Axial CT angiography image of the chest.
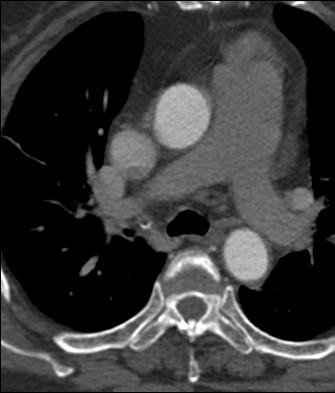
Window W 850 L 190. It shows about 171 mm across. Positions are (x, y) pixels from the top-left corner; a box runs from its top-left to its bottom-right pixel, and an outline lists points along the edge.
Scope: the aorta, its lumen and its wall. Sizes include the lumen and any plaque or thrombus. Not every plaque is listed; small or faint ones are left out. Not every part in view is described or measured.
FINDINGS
Ascending aorta (155, 84)-(209, 147): no aneurysm, dissection or stenosis, short axis about 28 mm (oblique cut).
Descending aorta (224, 229)-(269, 282): no aneurysm, dissection or stenosis, short axis about 22 mm (oblique cut).
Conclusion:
No aneurysm, dissection or stenosis here.